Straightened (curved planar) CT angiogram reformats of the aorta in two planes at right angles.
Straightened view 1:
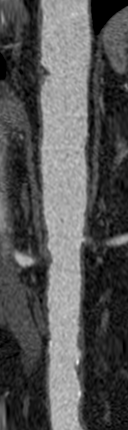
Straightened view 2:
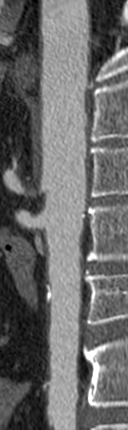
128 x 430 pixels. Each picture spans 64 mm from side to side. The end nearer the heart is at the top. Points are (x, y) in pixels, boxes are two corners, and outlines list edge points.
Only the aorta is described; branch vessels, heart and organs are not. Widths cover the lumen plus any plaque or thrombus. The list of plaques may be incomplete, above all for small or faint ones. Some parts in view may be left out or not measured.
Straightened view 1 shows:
Aorta from the descending thoracic part to the abdominal part outline (39, 0) (91, 0) (95, 37) (85, 73) (89, 77) (88, 177) (86, 224) (81, 229) (86, 240) (77, 265) (80, 363) (76, 379) (80, 395) (76, 415) (81, 429) (53, 429) (51, 419) (50, 268) (40, 166) (42, 121) (37, 108) (42, 87): no aneurysm, dissection or stenosis, up to about 27 mm wide on this picture. Non-calcified wall material: (40, 11); (44, 71); (50, 258). Calcified plaque: (77, 361); (79, 393).
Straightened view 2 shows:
Aorta from the descending thoracic part to the abdominal part outline (40, 0) (92, 1) (87, 34) (88, 178) (84, 179) (79, 242) (74, 429) (53, 429) (46, 413) (52, 380) (52, 303) (44, 295) (51, 280) (46, 263) (48, 235) (36, 226) (36, 218) (46, 208) (41, 189) (42, 72) (36, 37): not aneurysmal, dissected or narrowed, greatest width here about 25 mm. Non-calcified wall material: (40, 18); (41, 39). Calcified plaque: (49, 295).
Impression:
No aneurysm, dissection or stenosis here. Atherosclerosis, with calcified plaque and non-calcified plaque or thrombus.